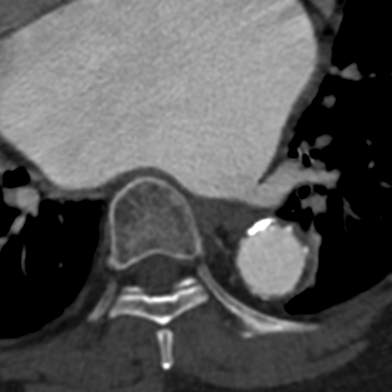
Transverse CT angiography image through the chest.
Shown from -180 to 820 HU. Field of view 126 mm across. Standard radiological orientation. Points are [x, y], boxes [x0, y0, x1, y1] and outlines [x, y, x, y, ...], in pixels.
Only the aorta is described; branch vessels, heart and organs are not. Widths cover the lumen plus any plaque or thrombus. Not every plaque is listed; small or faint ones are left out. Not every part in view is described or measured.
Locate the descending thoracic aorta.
[238, 221, 311, 299].
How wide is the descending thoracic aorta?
Measuring 25 by 23 mm.
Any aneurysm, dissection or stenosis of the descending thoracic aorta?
No aneurysm, dissection or stenosis.
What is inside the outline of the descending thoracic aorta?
Patent lumen: [272, 262]. Wall calcification: [262, 224], along the anterior wall.